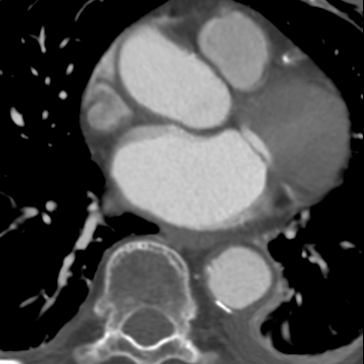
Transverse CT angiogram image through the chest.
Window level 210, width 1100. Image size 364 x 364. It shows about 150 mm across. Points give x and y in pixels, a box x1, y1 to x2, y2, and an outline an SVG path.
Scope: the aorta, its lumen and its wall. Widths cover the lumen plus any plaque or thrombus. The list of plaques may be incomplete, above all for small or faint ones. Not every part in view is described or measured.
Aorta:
Proximal ascending aorta x1=118 y1=27 x2=230 y2=128: single lumen, without aneurysm or stenosis, seen along its length, about 28 mm in width.
Descending thoracic aorta x1=205 y1=240 x2=277 y2=312: not aneurysmal, dissected or narrowed, about 30 mm across. Lumen: (x=241, y=278), near 420 HU. Non-calcified wall material: outline M237 240L252 241L264 248V252L269 253L272 258L277 273L275 287L269 298L259 307L244 312L240 310L261 298L270 287L271 271L258 253L241 245H231L216 257L212 256L222 245Z, on the left anterior side, near 40 HU. Calcified plaque: (x=219, y=303), along the right posterior wall.
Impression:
No aneurysm, dissection or stenosis here. Calcified plaque and non-calcified plaque or thrombus.